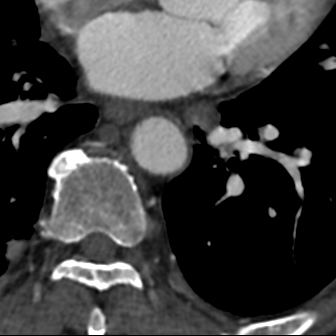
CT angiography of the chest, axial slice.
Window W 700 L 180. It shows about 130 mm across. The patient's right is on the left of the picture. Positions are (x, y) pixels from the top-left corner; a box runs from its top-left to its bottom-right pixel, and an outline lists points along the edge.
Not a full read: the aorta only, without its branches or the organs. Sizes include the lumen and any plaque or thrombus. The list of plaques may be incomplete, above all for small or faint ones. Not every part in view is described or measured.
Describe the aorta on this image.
[{"segment": "descending thoracic aorta", "location": "outline (151, 119) (163, 119) (177, 130) (182, 139) (184, 158) (172, 170) (149, 169) (136, 158) (136, 132)", "finding": "single lumen, without aneurysm or stenosis", "size": "21 x 19 mm"}]